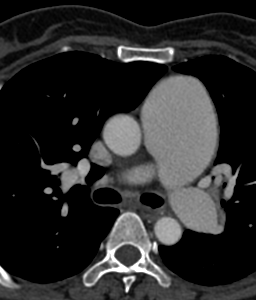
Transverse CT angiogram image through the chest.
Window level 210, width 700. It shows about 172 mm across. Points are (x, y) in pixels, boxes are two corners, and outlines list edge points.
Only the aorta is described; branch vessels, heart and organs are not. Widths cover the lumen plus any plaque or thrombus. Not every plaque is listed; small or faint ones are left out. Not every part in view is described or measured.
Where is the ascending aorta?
Outline (122, 117) (131, 119) (138, 128) (138, 141) (136, 146) (127, 153) (116, 152) (108, 145) (105, 138) (107, 125) (112, 120).
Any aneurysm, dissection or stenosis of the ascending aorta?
Unremarkable.
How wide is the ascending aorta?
25 x 23 mm.
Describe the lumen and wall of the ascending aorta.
Contrast-filled lumen: about 300 HU.
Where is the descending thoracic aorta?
Outline (163, 218) (172, 219) (178, 225) (179, 234) (173, 242) (162, 241) (156, 233) (157, 223).
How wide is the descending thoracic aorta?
Measuring 17 by 16 mm.
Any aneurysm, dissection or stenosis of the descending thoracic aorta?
Unremarkable.
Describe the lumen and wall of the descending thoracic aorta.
Contrast-filled lumen: near 320 HU.